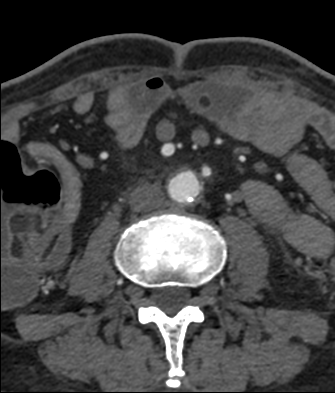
Transverse CT angiography image through the abdomen.
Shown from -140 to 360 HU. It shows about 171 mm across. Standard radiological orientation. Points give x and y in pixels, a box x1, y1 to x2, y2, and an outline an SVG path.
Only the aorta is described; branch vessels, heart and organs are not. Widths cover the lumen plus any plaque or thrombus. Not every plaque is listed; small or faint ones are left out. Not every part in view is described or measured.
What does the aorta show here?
Abdominal aorta x1=169 y1=172 x2=199 y2=202: single lumen, without aneurysm or stenosis, 16 x 16 mm. Wall calcification: (x=190, y=199), on the left posterior side.